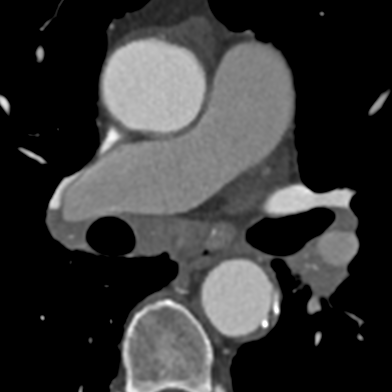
Transverse CT angiogram image through the chest.
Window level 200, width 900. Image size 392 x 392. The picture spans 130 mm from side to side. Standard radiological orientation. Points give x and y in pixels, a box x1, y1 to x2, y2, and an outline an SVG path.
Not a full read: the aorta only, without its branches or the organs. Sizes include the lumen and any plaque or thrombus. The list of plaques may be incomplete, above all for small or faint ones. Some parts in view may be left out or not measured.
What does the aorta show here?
Ascending aorta outline M141 40H157L187 50L203 72L199 110L177 130L129 128L110 111L104 99V73L112 54L126 44Z: not aneurysmal, dissected or narrowed, 34 x 31 mm.
Descending aorta outline M233 260L258 266L278 292V310L268 322L239 335L223 333L210 320L202 304V287L210 273Z: not aneurysmal, dissected or narrowed, about 25 mm across. Wall calcification: (x=265, y=324), along the left posterior wall; (x=276, y=309), along the left wall.